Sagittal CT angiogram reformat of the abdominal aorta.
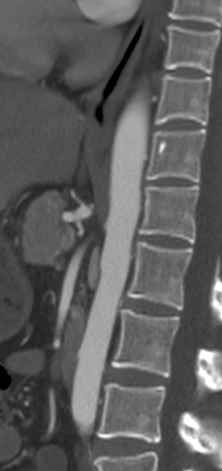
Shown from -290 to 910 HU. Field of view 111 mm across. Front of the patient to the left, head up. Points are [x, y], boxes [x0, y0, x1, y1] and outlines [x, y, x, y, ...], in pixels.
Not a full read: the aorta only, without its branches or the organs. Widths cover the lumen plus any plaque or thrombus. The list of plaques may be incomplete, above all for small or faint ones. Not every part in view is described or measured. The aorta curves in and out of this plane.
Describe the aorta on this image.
Aorta from the diaphragm to the abdominal part outline [135, 98, 144, 98, 147, 108, 146, 158, 139, 187, 140, 211, 105, 353, 95, 418, 91, 424, 78, 424, 72, 412, 73, 382, 78, 350, 100, 281, 105, 223, 109, 214, 113, 143, 120, 118]: unremarkable, greatest width here about 16 mm.